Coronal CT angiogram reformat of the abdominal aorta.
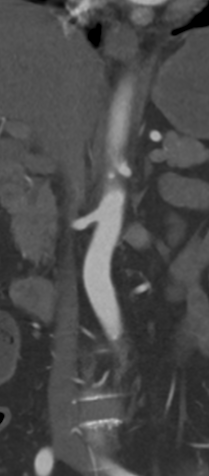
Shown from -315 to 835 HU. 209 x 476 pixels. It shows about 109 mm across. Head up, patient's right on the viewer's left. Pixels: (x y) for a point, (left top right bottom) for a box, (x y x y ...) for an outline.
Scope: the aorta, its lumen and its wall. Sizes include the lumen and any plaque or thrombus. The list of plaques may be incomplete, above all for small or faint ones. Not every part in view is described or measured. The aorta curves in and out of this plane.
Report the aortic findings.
Aorta from the diaphragm to the abdominal part (109 89 129 147): normal, cut off-center by this plane.
Abdominal aorta outline (109 187 120 188 124 195 119 233 109 260 109 280 118 310 119 333 117 338 110 337 97 315 84 281 85 258 98 224 94 219 89 219 89 216 98 208): normal, cut off-center by this plane.